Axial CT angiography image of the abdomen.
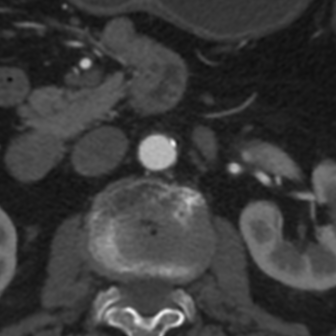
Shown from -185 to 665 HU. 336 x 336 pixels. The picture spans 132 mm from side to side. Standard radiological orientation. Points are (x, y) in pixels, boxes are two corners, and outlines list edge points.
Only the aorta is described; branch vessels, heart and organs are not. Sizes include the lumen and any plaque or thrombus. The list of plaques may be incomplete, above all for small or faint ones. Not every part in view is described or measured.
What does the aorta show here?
Abdominal aorta: (141, 136)-(174, 167)
- finding: no aneurysm, dissection or stenosis
- size: about 13 mm across
- contrast-filled lumen: near 410 HU
- wall calcification: (172, 143), along the left anterior wall